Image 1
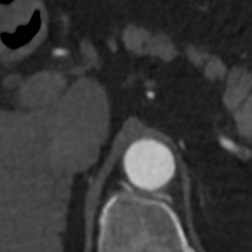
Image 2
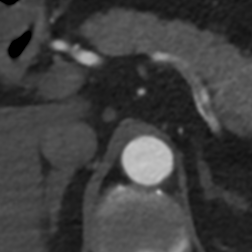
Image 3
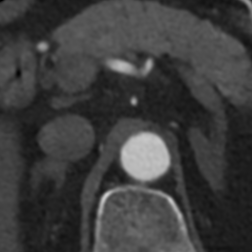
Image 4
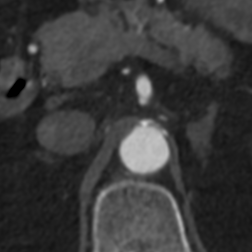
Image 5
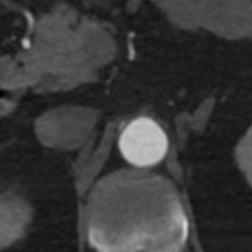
CT angiography of the aorta, axial stack going downward.
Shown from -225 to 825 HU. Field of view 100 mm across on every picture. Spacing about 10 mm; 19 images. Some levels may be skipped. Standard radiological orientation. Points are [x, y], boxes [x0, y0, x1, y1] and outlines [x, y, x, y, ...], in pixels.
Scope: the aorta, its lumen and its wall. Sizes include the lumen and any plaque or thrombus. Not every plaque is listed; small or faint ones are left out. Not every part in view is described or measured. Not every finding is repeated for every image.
Image 2. Aorta outline [139, 135, 152, 135, 160, 139, 173, 156, 170, 173, 154, 185, 135, 183, 122, 165, 125, 146]: single lumen, without aneurysm or stenosis, about 20 mm across.
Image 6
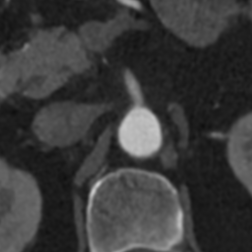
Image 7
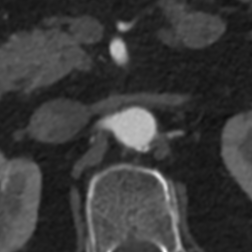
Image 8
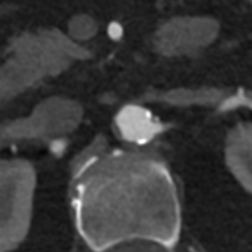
Image 6. Aorta outline [137, 107, 147, 108, 160, 124, 161, 143, 148, 156, 131, 155, 118, 140, 118, 134]: single lumen, without aneurysm or stenosis, 20 x 17 mm.
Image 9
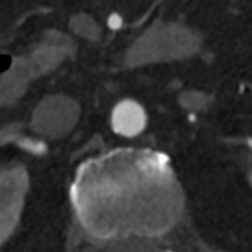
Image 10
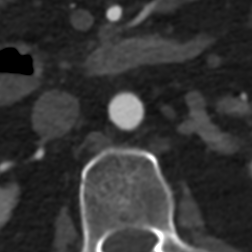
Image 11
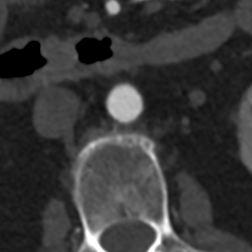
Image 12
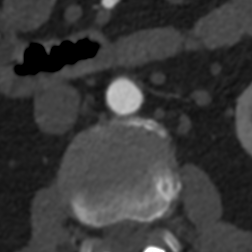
Image 11. Abdominal aorta outline [118, 85, 132, 86, 141, 97, 139, 114, 128, 122, 120, 122, 108, 112, 108, 95]: not aneurysmal, dissected or narrowed, measuring 15 by 14 mm.
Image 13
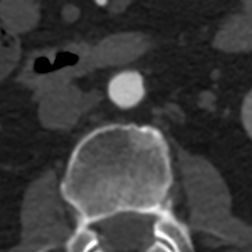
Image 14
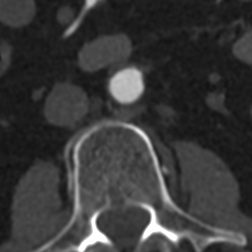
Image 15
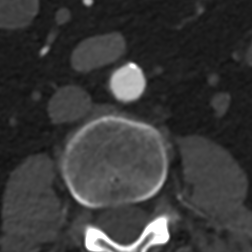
Image 13. Abdominal aorta outline [124, 71, 136, 71, 141, 76, 143, 95, 136, 104, 120, 107, 110, 99, 108, 83]: single lumen, without aneurysm or stenosis, 15 x 14 mm.
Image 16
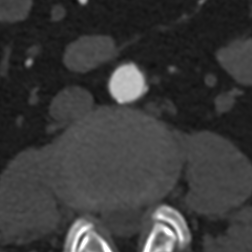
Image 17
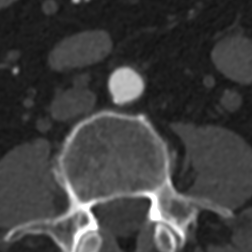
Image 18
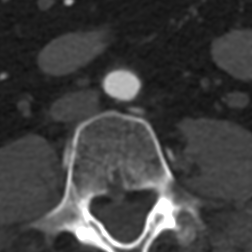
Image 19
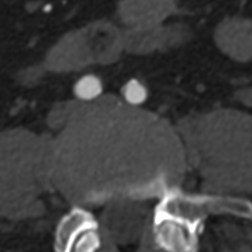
Image 16. Abdominal aorta outline [122, 64, 132, 64, 146, 76, 146, 92, 126, 104, 119, 104, 110, 92, 110, 78]: single lumen, without aneurysm or stenosis, about 15 mm across. Contrast-filled lumen: [126, 83].
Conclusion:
No aneurysm, dissection or stenosis on these images. Atherosclerosis, with calcified and non-calcified wall material.